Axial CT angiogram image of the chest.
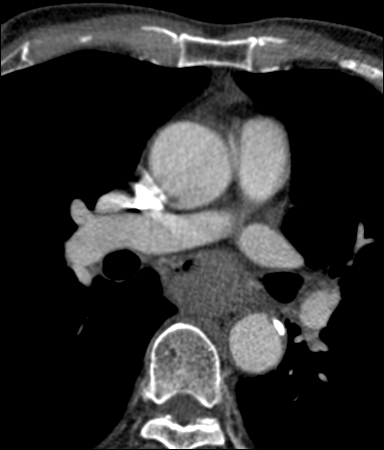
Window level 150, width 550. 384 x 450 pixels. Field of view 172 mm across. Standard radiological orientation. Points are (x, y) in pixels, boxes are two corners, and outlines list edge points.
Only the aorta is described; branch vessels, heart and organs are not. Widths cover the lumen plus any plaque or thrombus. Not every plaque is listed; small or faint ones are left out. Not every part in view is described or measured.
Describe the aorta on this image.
Ascending aorta (149, 123)-(231, 207): slightly wide (borderline), with no dissection or stenosis, about 37 mm across. Lumen: about 250 HU.
Descending thoracic aorta (230, 314)-(285, 371): no aneurysm, dissection or stenosis, measuring 27 by 24 mm. Lumen: near 240 HU. Wall calcification: (278, 325), on the left anterior side.